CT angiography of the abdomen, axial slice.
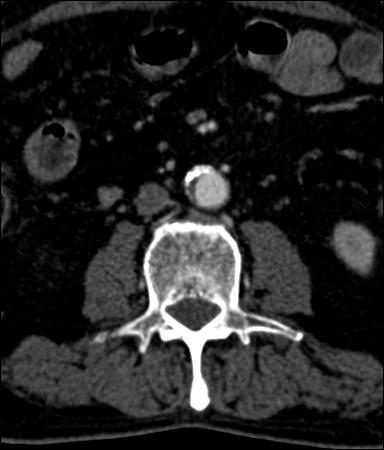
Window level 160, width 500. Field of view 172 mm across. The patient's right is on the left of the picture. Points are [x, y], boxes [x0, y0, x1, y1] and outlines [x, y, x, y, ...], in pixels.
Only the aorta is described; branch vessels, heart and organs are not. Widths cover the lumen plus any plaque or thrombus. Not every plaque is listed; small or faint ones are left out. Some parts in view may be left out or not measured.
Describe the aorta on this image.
Abdominal aorta [185, 165, 227, 206]: no aneurysm, dissection or stenosis, measuring 21 by 17 mm. Lumen: outline [215, 173, 224, 180, 227, 195, 216, 206, 201, 206, 195, 198, 195, 185, 201, 177, 213, 179], along the left posterior wall, near 240 HU. Non-calcified wall material: [191, 190], on the right side, near 50 HU. Calcified plaque: [189, 177], along the right anterior wall.